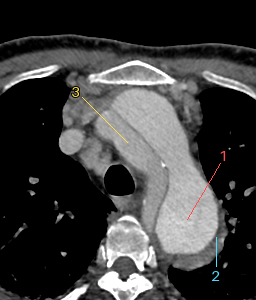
Axial CT angiography image of the upper chest.
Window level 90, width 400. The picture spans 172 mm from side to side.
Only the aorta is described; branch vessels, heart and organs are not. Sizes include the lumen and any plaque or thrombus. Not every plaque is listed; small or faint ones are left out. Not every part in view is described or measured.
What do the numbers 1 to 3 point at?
1. False lumen of the aortic arch.
2. Non-calcified wall material in the aortic arch.
3. True lumen of the aortic arch.
Aneurysm with dissection of the aortic arch. Calcified plaque.